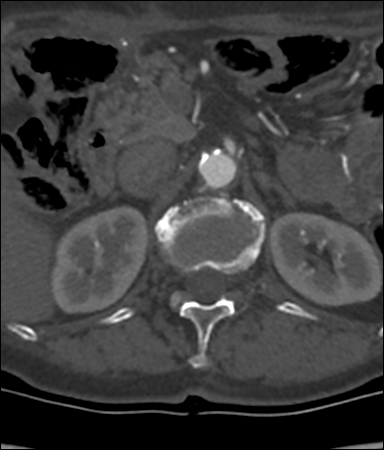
CT angiogram of the abdomen, axial slice.
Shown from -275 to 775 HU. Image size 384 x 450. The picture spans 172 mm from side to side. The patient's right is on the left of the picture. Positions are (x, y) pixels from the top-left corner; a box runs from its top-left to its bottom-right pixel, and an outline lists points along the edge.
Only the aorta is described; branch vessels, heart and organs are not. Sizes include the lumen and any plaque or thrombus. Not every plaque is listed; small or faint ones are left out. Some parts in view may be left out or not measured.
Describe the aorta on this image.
Abdominal aorta (197, 147)-(237, 189): no aneurysm, dissection or stenosis, 20 x 18 mm. Calcified plaque: (205, 157), on the right anterior side; (217, 152), along the anterior wall.